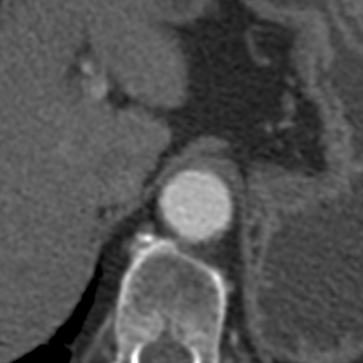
Transverse CT angiogram image through the aorta.
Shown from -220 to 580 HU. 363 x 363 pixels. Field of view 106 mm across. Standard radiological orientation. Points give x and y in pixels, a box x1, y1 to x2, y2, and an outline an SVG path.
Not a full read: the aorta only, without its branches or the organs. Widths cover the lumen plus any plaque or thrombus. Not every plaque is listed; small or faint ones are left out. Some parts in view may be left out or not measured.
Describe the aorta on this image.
Aorta: x1=161 y1=169 x2=229 y2=239
- finding: not aneurysmal, dissected or narrowed
- size: diameter about 20 mm
- lumen: near 330 HU